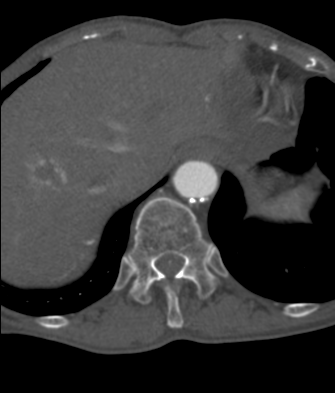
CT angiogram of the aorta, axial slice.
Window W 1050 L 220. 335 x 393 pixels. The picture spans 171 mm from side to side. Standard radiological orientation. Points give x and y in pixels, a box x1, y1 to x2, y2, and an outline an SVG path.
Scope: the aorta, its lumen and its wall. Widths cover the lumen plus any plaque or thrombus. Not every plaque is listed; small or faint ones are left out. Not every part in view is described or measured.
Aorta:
Aorta x1=173 y1=155 x2=220 y2=202: single lumen, without aneurysm or stenosis, diameter about 25 mm. Lumen: outline M190 161L204 162L213 169L216 181L214 189L210 193H200L198 196L189 193L186 197L177 189L174 177L178 169Z. Non-calcified wall material: outline M191 155H202L213 160L220 175L217 176L214 168L204 161L190 160L178 168L176 167L181 160Z, on the anterior side. Wall calcification: (x=192, y=200), on the posterior side.
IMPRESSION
No aneurysm, dissection or stenosis here. Atherosclerosis, with calcified and non-calcified wall material.